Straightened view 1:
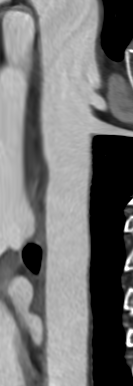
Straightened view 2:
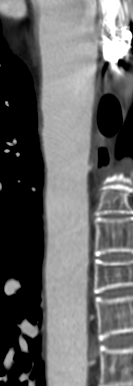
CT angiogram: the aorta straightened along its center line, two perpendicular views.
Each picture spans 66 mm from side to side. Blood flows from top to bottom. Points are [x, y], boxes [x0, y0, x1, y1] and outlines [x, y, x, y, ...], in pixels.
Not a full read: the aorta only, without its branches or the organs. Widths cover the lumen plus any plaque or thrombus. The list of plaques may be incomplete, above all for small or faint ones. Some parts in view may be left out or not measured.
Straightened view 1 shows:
Aorta from the ascending part to the descending thoracic part outline [32, 0, 95, 0, 94, 96, 87, 106, 94, 121, 92, 132, 86, 135, 89, 159, 85, 193, 85, 385, 49, 385, 46, 291, 49, 256, 47, 189, 51, 171, 42, 113, 45, 97, 42, 32, 40, 16]: no aneurysm, dissection or stenosis, up to about 27 mm wide on this picture.
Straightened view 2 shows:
Aorta from the ascending part to the descending thoracic part outline [36, 0, 94, 0, 96, 12, 93, 17, 96, 58, 85, 175, 85, 385, 49, 384, 46, 283, 49, 172, 43, 138, 41, 12]: not aneurysmal, dissected or narrowed, up to about 28 mm wide on this picture.
Impression:
No aneurysm, dissection or stenosis here.